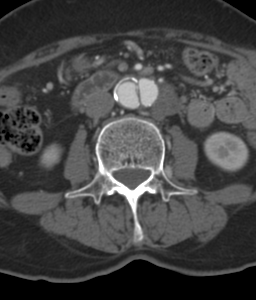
CT angiogram of the abdomen, axial slice.
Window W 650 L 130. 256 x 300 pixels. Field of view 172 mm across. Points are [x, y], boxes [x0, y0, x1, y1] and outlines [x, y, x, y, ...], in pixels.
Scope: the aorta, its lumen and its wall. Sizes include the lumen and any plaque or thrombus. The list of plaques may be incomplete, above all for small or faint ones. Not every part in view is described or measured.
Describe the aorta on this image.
Abdominal aorta: outline [125, 76, 134, 76, 138, 79, 152, 79, 157, 87, 157, 95, 153, 102, 149, 105, 140, 104, 135, 107, 127, 107, 117, 101, 114, 98, 114, 87, 116, 83]
- finding: dissection, with two lumens
- size: measuring 30 by 21 mm
- true lumen: outline [140, 79, 148, 79, 157, 87, 156, 98, 144, 105, 140, 100, 138, 84], along the left wall
- false lumen: outline [133, 81, 136, 86, 134, 89, 137, 93, 137, 106, 127, 107, 119, 101, 117, 88, 120, 83], on the right side, near 280 HU
- wall calcification: [116, 97], along the right wall